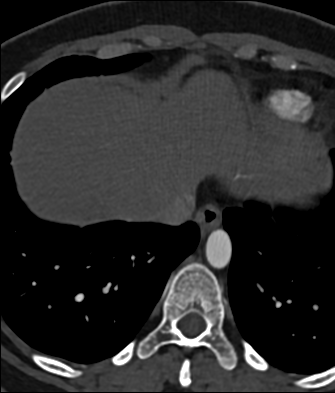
Transverse CT angiography image through the aorta.
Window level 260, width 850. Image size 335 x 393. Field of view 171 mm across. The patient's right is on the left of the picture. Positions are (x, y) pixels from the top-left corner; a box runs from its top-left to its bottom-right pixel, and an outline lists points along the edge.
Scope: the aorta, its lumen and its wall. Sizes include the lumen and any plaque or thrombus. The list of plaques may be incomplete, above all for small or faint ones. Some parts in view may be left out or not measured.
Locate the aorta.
(207, 232)-(230, 266).
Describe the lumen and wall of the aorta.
Patent lumen: near 370 HU.
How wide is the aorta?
About 12 mm wide, cut at a slant.
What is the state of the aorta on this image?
Single lumen, without aneurysm or stenosis.